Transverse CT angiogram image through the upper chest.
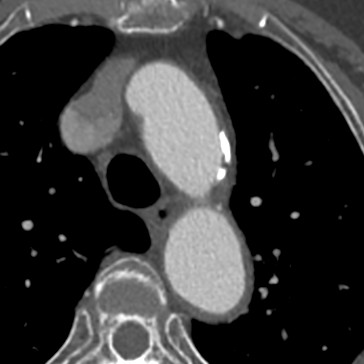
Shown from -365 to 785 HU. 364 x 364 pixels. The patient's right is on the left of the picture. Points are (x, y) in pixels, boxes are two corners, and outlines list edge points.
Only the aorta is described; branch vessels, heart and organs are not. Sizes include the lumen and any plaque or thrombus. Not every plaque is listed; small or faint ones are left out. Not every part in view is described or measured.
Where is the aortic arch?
Outline (153, 60) (167, 60) (189, 73) (231, 141) (229, 179) (221, 205) (238, 230) (250, 289) (244, 304) (220, 319) (203, 319) (185, 311) (161, 270) (165, 229) (182, 208) (182, 198) (146, 152) (139, 139) (139, 120) (125, 99) (133, 71).
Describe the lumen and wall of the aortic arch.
Lumen: (178, 141); (199, 274). Non-calcified plaque or thrombus: outline (174, 291) (192, 305) (214, 312) (218, 317) (203, 319) (185, 311) (175, 301), near 70 HU. Wall calcification: (225, 145).
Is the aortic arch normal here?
No dissection or stenosis seen.